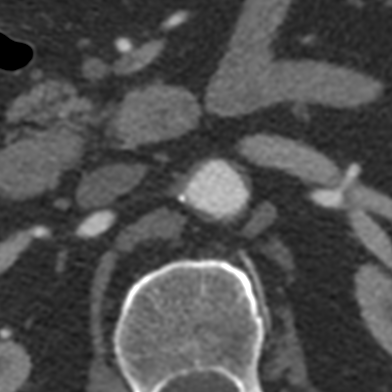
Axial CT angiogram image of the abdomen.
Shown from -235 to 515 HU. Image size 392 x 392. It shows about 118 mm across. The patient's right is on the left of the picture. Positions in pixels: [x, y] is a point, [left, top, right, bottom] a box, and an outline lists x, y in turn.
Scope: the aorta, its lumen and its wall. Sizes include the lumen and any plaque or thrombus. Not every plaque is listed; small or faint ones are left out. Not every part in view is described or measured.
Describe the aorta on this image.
Abdominal aorta: [188, 160, 249, 215]
- finding: no aneurysm, dissection or stenosis
- size: measuring 19 by 17 mm
- lumen: outline [211, 162, 229, 167, 246, 193, 238, 207, 226, 213, 200, 208, 188, 196, 188, 186], about 300 HU